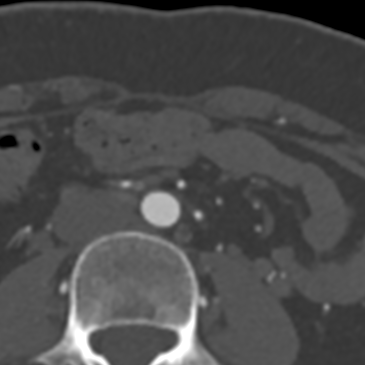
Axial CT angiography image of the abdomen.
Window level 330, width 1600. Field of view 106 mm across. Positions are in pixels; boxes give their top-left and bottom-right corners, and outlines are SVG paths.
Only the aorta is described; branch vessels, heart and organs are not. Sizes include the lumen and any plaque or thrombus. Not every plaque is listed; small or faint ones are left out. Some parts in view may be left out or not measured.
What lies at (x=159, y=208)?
Patent lumen of the abdominal aorta.
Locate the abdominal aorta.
x1=142 y1=191 x2=178 y2=225.
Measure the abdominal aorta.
11 x 10 mm.
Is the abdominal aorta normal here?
Normal.
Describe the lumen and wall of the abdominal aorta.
Patent lumen: about 670 HU.